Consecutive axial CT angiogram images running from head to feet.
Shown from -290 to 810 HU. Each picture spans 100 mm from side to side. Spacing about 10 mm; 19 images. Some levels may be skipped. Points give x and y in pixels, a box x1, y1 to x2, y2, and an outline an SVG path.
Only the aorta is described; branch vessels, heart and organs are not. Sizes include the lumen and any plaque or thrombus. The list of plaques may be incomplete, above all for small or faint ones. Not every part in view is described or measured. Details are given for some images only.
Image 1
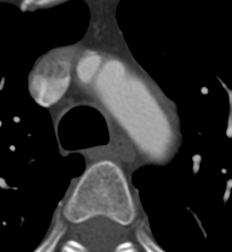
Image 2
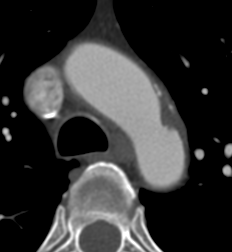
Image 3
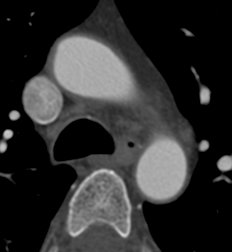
Image 1. Aortic arch outline M83 50H91L103 62H119L125 73L137 79L155 100L169 128L167 144L159 155L144 150L112 114L97 86L92 81H84L78 75L76 55Z: single lumen, without aneurysm or stenosis, cut lengthwise, about 18 mm wide.
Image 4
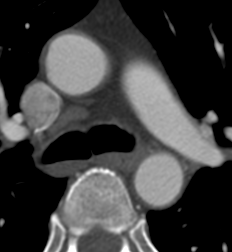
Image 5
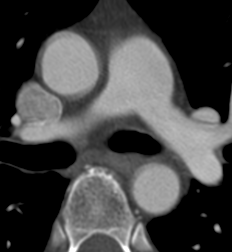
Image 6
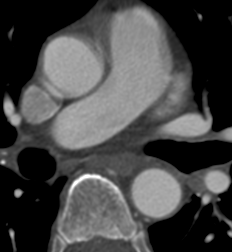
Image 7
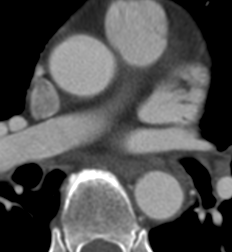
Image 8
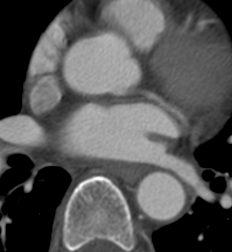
Image 7. Descending aorta x1=136 y1=173 x2=181 y2=217: single lumen, without aneurysm or stenosis, diameter about 20 mm.
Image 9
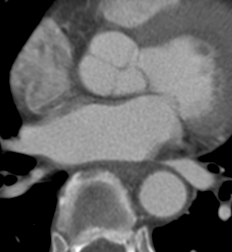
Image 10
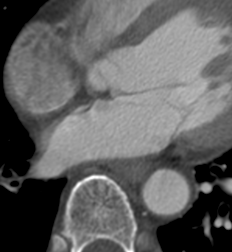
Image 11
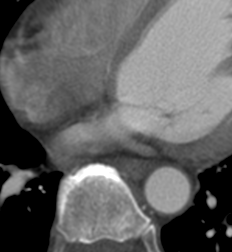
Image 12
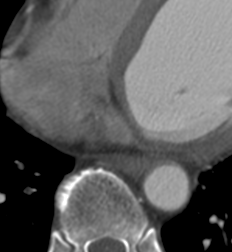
Image 11. Descending aorta x1=146 y1=168 x2=187 y2=211: single lumen, without aneurysm or stenosis, diameter about 19 mm.
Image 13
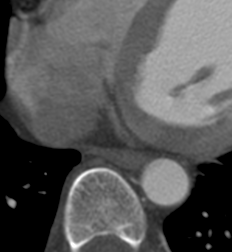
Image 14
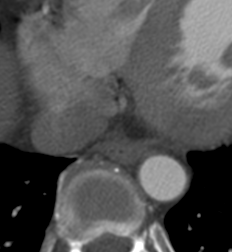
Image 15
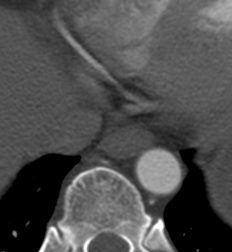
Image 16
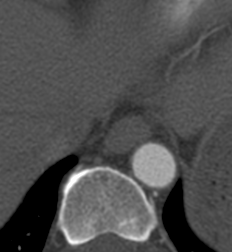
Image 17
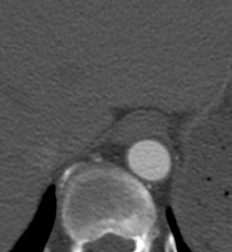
Image 13. Descending aorta x1=143 y1=160 x2=186 y2=203: no aneurysm, dissection or stenosis, about 19 mm across.
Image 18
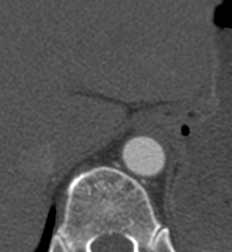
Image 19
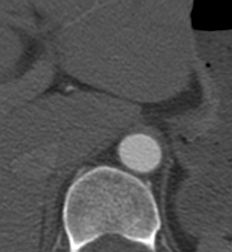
Image 18. Aorta x1=123 y1=137 x2=163 y2=175: no aneurysm, dissection or stenosis, 18 x 16 mm.
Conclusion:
No aneurysm, dissection or stenosis on these images. Non-calcified plaque or thrombus.